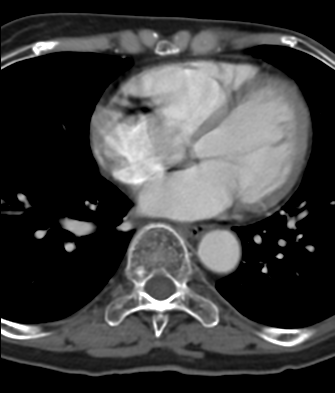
Axial CT angiogram image of the chest.
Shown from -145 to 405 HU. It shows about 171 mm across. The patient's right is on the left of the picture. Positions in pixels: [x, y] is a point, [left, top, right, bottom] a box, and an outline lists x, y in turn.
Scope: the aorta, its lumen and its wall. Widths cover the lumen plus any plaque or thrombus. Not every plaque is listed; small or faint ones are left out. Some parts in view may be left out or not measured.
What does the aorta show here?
Descending thoracic aorta [198, 231, 239, 271]: no aneurysm, dissection or stenosis, about 21 mm across.